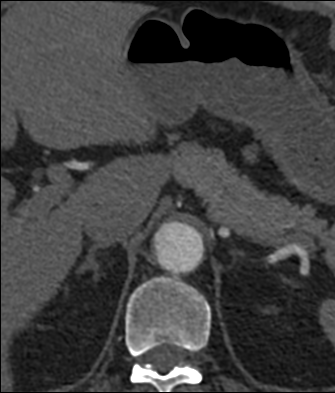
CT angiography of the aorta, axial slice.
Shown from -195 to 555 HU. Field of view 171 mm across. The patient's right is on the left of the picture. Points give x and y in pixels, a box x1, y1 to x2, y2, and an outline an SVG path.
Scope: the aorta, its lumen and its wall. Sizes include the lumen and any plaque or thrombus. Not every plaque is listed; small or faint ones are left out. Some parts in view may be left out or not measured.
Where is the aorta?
x1=151 y1=223 x2=202 y2=271.
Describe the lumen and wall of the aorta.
Lumen: about 270 HU. Non-calcified plaque or thrombus: (x=154, y=252), on the right side, about 70 HU.
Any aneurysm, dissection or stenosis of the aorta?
No aneurysm, dissection or stenosis.
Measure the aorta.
27 x 25 mm.